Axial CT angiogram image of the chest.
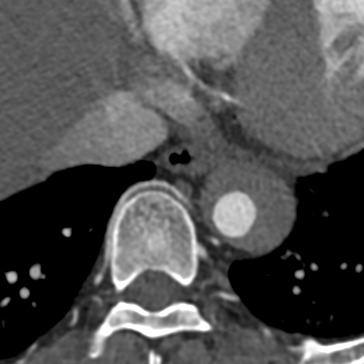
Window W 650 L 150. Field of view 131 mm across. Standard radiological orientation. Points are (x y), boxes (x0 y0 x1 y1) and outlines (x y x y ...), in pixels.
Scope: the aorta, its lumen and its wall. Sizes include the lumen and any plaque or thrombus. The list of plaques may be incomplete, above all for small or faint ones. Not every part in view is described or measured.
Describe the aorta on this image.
Descending thoracic aorta (201 161 295 251): dissected, with a true and a false lumen, 36 x 29 mm. True lumen: outline (235 191 249 197 254 206 254 218 242 235 230 237 218 229 213 215 216 203), on the right posterior side. False lumen: (273 212), nearly circumferential, about 70 HU.